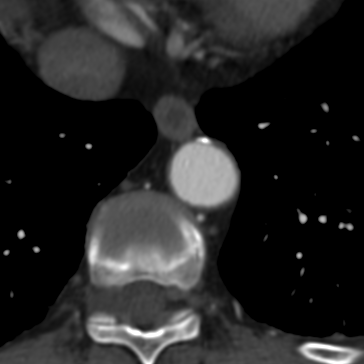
CT angiography of the chest, axial slice.
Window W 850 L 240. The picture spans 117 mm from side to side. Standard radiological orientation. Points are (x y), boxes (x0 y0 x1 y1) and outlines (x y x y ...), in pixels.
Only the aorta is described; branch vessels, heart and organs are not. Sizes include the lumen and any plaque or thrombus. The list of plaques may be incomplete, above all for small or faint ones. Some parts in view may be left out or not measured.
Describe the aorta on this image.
Descending thoracic aorta: (169 137 237 207)
- finding: single lumen, without aneurysm or stenosis
- size: diameter about 23 mm
- lumen: near 400 HU
- calcified plaque: (204 140), along the anterior wall